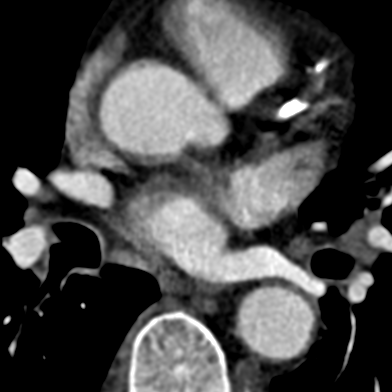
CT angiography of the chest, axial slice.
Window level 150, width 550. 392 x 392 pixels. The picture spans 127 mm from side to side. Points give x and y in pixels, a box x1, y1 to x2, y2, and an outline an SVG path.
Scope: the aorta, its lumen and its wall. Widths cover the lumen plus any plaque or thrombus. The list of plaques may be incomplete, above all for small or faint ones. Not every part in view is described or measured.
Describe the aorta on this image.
Proximal ascending aorta: x1=102 y1=64 x2=225 y2=154
- finding: single lumen, without aneurysm or stenosis
- size: about 28 mm wide, cut at a slant
- contrast-filled lumen: about 290 HU
Descending aorta: x1=240 y1=287 x2=311 y2=357
- finding: single lumen, without aneurysm or stenosis
- size: measuring 24 by 23 mm